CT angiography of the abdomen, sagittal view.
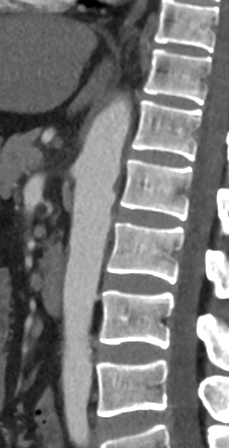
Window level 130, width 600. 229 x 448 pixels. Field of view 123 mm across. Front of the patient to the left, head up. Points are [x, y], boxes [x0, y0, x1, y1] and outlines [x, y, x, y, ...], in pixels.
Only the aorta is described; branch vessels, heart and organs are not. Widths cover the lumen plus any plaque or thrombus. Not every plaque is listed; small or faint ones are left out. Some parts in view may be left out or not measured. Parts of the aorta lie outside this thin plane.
FINDINGS
Abdominal aorta outline [116, 100, 128, 103, 129, 115, 118, 171, 112, 185, 114, 199, 109, 209, 96, 296, 87, 329, 91, 379, 86, 402, 66, 402, 61, 377, 61, 351, 66, 348, 63, 290, 71, 255, 77, 186, 71, 169, 83, 152, 96, 117]: single lumen, without aneurysm or stenosis, greatest width here about 23 mm.
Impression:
No aneurysm, dissection or stenosis here.